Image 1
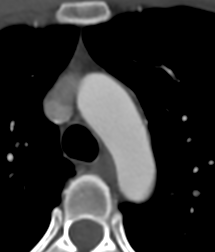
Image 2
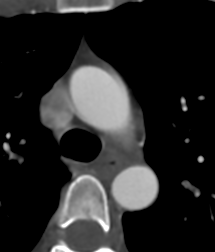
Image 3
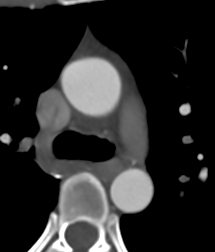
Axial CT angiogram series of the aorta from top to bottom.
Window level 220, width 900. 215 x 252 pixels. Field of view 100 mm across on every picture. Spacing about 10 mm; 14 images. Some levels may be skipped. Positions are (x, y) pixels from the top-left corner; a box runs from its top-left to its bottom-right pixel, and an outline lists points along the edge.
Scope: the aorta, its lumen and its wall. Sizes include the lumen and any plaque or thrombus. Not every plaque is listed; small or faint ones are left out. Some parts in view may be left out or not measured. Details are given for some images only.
Image 1. Aortic arch outline (92, 74) (102, 74) (121, 87) (134, 106) (144, 128) (152, 173) (150, 183) (140, 198) (133, 198) (128, 194) (128, 189) (119, 180) (113, 153) (80, 109) (81, 85) (84, 79): unremarkable, seen along its length, about 21 mm in width.
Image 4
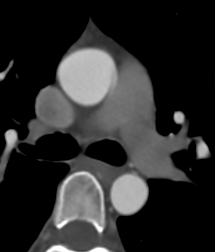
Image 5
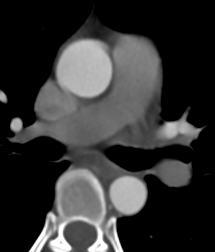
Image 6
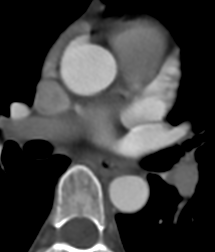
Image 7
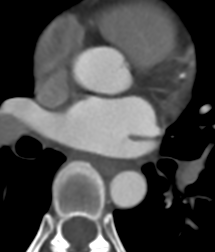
Image 5. Ascending aorta (58, 41)-(111, 95): unremarkable, measuring 26 by 24 mm. Descending aorta (112, 178)-(144, 211): unremarkable, 17 x 15 mm.
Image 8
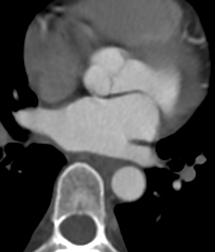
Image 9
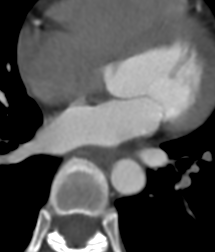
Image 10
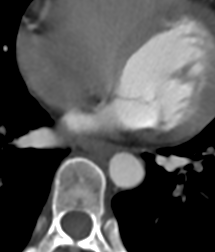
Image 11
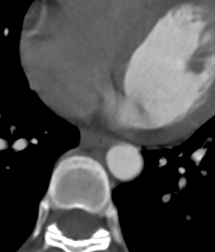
Image 10. Descending aorta (109, 155)-(141, 187): unremarkable, about 16 mm across.
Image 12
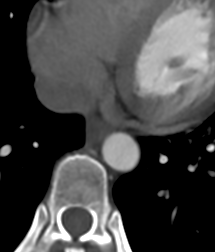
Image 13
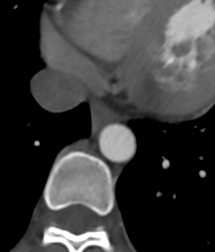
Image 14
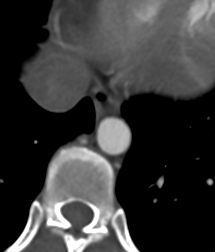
Image 14. Aorta (97, 117)-(129, 152): normal, diameter about 16 mm.
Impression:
Normal aorta on these images.